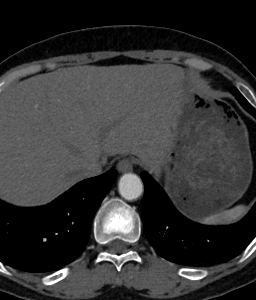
Transverse CT angiogram image through the chest.
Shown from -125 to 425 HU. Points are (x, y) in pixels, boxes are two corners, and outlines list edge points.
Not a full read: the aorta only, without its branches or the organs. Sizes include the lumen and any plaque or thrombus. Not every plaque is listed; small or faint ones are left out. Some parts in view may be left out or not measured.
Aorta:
Descending thoracic aorta outline (125, 173) (134, 174) (140, 180) (142, 190) (141, 193) (135, 198) (126, 199) (119, 192) (119, 181): single lumen, without aneurysm or stenosis.
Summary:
No aneurysm, dissection or stenosis here.